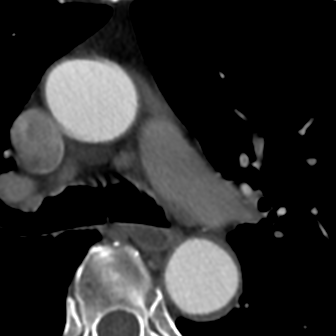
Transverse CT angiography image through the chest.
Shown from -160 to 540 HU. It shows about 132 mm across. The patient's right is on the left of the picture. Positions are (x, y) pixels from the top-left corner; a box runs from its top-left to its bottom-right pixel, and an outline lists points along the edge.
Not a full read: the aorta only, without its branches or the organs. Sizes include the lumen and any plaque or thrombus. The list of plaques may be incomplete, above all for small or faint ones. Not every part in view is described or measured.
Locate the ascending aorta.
Outline (67, 60) (107, 60) (115, 63) (131, 79) (137, 95) (136, 114) (122, 134) (108, 141) (83, 141) (60, 128) (46, 101) (46, 79) (56, 65).
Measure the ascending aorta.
Measuring 38 by 32 mm.
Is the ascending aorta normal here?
Borderline calibre; not dissected or narrowed.
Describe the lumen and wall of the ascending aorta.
Patent lumen: about 380 HU.
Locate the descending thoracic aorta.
Outline (188, 239) (206, 239) (216, 244) (231, 258) (238, 273) (235, 294) (221, 308) (209, 313) (183, 311) (166, 289) (164, 273) (169, 258).
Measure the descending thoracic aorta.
30 x 28 mm.
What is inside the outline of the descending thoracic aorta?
Patent lumen: about 360 HU.
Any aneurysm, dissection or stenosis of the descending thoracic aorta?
Not aneurysmal, dissected or narrowed.